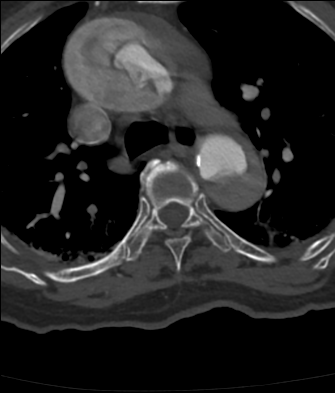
Transverse CT angiography image through the chest.
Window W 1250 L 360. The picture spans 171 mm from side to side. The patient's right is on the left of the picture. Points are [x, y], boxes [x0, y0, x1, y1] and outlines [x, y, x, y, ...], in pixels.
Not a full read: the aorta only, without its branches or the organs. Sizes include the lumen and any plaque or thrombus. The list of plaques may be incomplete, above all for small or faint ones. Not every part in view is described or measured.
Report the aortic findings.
Ascending aorta [64, 18, 172, 112]: dissected, with a true and a false lumen, about 45 mm wide, cut at a slant. True lumen: [131, 56], on the left side, near 470 HU. False lumen: [96, 82], near 280 HU.
Descending thoracic aorta [195, 134, 262, 207]: dissected, with a true and a false lumen, about 29 mm wide, cut at a slant. True lumen: [222, 157], on the right anterior side. False lumen: [237, 194], on the left posterior side, about 140 HU. Calcified plaque: [198, 162], on the right side.
The ascending aorta is involved: Stanford type A.